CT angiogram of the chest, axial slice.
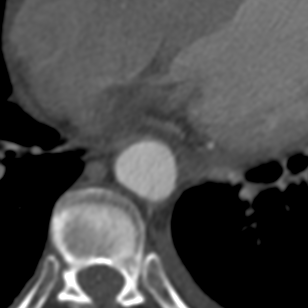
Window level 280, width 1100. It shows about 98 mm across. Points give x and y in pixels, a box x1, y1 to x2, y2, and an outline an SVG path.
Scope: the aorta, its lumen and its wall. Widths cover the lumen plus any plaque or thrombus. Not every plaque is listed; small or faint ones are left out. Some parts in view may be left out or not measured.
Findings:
Descending aorta x1=115 y1=140 x2=175 y2=201: not aneurysmal, dissected or narrowed, diameter about 19 mm.
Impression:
No aneurysm, dissection or stenosis here.